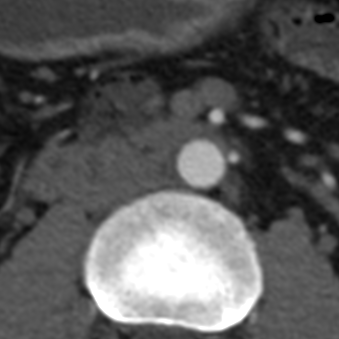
CT angiogram of the abdomen, axial slice.
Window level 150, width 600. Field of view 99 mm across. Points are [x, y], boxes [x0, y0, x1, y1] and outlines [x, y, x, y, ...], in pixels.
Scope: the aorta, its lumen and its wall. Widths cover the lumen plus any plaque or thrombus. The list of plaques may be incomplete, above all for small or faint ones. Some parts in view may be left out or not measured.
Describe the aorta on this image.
[{"segment": "abdominal aorta", "location": "outline [190, 143, 210, 143, 221, 154, 224, 168, 214, 183, 192, 185, 181, 174, 179, 157]", "finding": "normal", "size": "diameter about 13 mm"}]